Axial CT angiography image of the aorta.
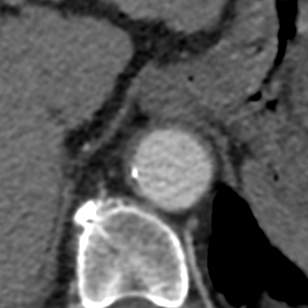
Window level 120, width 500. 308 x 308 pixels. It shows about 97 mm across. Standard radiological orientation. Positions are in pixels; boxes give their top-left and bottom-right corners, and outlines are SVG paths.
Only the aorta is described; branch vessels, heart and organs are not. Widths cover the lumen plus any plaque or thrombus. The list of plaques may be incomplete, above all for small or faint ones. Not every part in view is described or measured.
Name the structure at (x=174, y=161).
Lumen of the aorta.
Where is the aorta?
x1=127 y1=126 x2=211 y2=209.
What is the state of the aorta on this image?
Single lumen, without aneurysm or stenosis.
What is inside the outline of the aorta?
Lumen: near 200 HU. Non-calcified plaque or thrombus: outline M144 128L151 131L141 137L130 163L127 161L129 143Z, on the right anterior side.
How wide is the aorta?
28 x 24 mm.